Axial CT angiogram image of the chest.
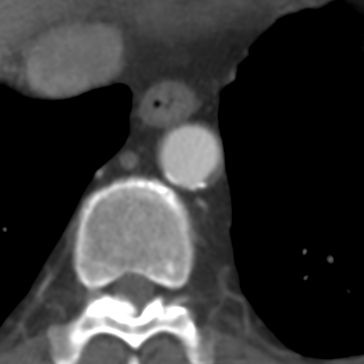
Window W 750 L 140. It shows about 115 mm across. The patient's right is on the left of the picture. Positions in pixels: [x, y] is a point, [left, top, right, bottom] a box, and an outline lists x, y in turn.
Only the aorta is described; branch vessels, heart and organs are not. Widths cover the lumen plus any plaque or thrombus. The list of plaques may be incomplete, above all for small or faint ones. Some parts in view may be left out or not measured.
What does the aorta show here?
Descending aorta outline [178, 121, 205, 123, 222, 142, 222, 164, 202, 188, 170, 184, 157, 164, 157, 142]: no aneurysm, dissection or stenosis, 22 x 21 mm. Lumen: outline [185, 125, 202, 127, 213, 136, 218, 147, 216, 166, 204, 179, 186, 187, 164, 171, 161, 162, 165, 139], near 290 HU.